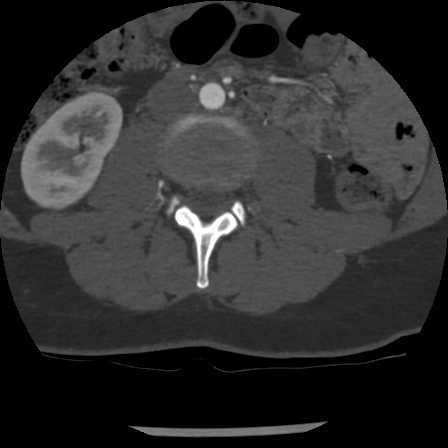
Transverse CT image through the abdomen.
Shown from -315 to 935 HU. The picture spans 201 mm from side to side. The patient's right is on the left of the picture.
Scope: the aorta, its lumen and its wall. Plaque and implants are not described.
In view: abdominal aorta.
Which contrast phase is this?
Arterial phase.